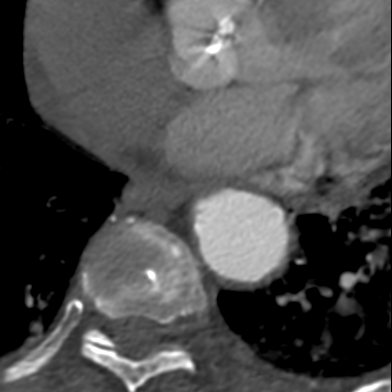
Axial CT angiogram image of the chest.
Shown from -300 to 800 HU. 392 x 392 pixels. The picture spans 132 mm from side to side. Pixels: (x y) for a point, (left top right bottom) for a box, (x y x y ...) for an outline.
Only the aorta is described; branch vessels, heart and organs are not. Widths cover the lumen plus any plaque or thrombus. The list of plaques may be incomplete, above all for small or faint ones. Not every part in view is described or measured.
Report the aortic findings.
Descending thoracic aorta outline (222 189 275 197 284 209 284 220 288 223 286 253 273 270 256 281 239 281 219 275 203 261 199 251 199 241 193 231 193 206 202 197): wider than usual, about 32 mm across.